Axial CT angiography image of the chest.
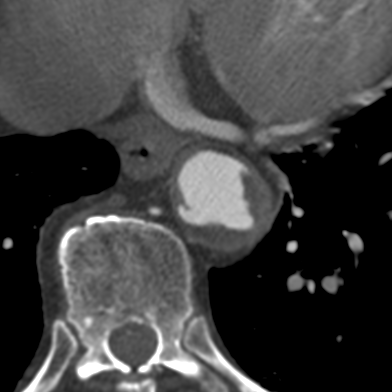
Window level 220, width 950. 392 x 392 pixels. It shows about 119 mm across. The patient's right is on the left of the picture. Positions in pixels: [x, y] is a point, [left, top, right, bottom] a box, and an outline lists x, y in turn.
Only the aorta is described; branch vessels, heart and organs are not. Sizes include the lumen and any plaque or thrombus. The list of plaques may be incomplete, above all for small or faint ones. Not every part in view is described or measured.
FINDINGS
Descending thoracic aorta [177, 152, 262, 244]: no aneurysm, dissection or stenosis, about 28 mm across. Patent lumen: outline [200, 152, 228, 156, 242, 164, 242, 199, 252, 220, 248, 228, 233, 228, 220, 222, 195, 224, 181, 216, 181, 210, 190, 207, 179, 185, 179, 175, 183, 166], near 430 HU. Non-calcified plaque or thrombus: [181, 201], on the right side; outline [187, 223, 220, 223, 250, 232, 230, 244, 209, 244, 195, 237, 186, 228], along the posterior wall; outline [250, 168, 262, 186, 262, 214, 256, 221, 247, 212, 241, 183, 241, 173], along the left wall.
Summary:
No aneurysm, dissection or stenosis here. Non-calcified plaque or thrombus.